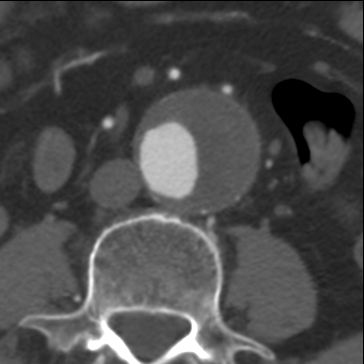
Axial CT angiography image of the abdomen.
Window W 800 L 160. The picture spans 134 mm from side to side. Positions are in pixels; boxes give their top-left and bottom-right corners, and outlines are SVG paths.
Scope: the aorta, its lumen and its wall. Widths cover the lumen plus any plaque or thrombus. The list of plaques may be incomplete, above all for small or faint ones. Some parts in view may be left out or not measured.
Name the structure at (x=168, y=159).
Contrast-filled lumen of the abdominal aorta.
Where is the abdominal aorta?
x1=137 y1=89 x2=261 y2=213.
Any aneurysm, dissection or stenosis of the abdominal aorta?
Aneurysm.
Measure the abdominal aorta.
Measuring 46 by 46 mm.
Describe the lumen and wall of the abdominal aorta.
Contrast-filled lumen: outline M164 124L181 125L189 133L194 146L196 177L189 193L181 197L154 191L140 167V146L146 133Z, on the right side, about 350 HU. Non-calcified plaque or thrombus: (x=226, y=146), about 30 HU.